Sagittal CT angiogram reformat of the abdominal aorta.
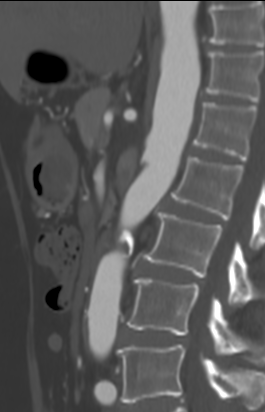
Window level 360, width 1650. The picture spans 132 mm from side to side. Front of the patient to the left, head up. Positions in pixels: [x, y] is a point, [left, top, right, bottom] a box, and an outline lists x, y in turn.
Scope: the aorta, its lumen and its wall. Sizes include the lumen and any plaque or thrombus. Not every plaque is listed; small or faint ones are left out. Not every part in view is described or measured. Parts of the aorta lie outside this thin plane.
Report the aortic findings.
Aorta from the diaphragm to the abdominal part outline [159, 1, 199, 1, 194, 29, 201, 78, 190, 131, 174, 178, 153, 210, 132, 228, 132, 244, 126, 247, 114, 241, 121, 229, 125, 193, 143, 168, 141, 156, 152, 124, 164, 41]: single lumen, without aneurysm or stenosis, greatest width here about 20 mm. Calcified plaque: [129, 239].
Abdominal aorta [88, 250, 132, 357]: not aneurysmal, dissected or narrowed, up to about 16 mm wide on this picture.